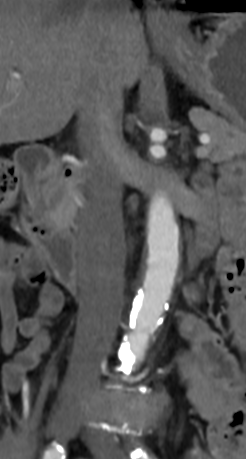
Coronal CT angiography reformat of the abdominal aorta.
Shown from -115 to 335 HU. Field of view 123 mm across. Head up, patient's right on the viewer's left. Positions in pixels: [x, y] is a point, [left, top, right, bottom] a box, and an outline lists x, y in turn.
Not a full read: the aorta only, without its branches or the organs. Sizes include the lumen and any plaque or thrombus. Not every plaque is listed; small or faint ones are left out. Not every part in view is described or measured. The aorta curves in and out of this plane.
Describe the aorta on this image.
Abdominal aorta outline [155, 193, 163, 193, 177, 214, 180, 255, 176, 264, 176, 282, 171, 288, 164, 320, 149, 341, 142, 362, 133, 374, 125, 375, 116, 370, 119, 364, 116, 362, 117, 351, 128, 327, 132, 301, 144, 282, 144, 251, 148, 242, 146, 214, 150, 212]: not aneurysmal, dissected or narrowed, up to about 18 mm wide on this picture. Lumen: outline [156, 195, 162, 195, 168, 200, 178, 227, 178, 262, 171, 292, 163, 306, 164, 310, 156, 321, 154, 331, 148, 336, 147, 346, 144, 348, 140, 362, 136, 364, 129, 351, 128, 341, 144, 297, 142, 287, 148, 267, 149, 213]. Non-calcified plaque or thrombus: [128, 331], near 80 HU. Wall calcification: [124, 350]; [134, 311]; [160, 321]; [166, 306].